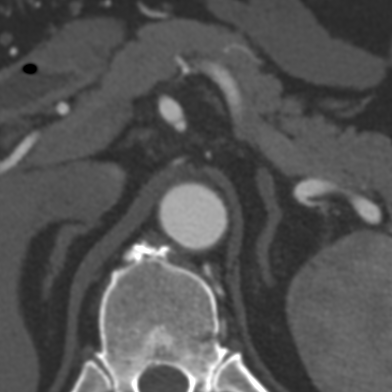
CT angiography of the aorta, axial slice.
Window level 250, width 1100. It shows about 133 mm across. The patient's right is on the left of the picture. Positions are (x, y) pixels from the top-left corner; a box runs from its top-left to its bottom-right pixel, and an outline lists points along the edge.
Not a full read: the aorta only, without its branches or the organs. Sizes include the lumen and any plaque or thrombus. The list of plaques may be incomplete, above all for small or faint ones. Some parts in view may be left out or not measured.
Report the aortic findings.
[{"segment": "aorta", "location": "(161, 183)-(225, 249)", "finding": "no aneurysm, dissection or stenosis", "size": "measuring 24 by 21 mm"}]